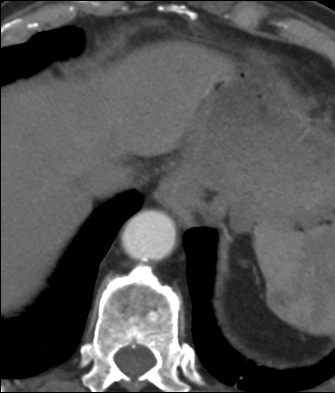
Axial CT angiography image of the aorta.
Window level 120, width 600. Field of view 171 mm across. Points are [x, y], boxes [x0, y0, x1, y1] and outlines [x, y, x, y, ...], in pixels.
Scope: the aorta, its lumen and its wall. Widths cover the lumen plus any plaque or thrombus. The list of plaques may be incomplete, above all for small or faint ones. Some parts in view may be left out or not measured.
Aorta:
Aorta outline [147, 212, 163, 215, 171, 222, 173, 228, 173, 243, 161, 257, 135, 257, 124, 242, 128, 224, 136, 216]: not aneurysmal, dissected or narrowed, about 25 mm across.
IMPRESSION
No aneurysm, dissection or stenosis here.